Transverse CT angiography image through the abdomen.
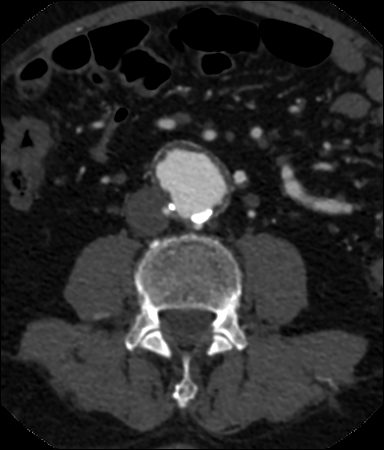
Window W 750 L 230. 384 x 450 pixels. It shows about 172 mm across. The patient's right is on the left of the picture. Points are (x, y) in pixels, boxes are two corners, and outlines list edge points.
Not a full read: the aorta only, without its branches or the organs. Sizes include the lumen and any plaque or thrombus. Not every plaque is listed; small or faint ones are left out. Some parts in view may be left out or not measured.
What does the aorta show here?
Abdominal aorta (152, 141)-(230, 225): aneurysmal, measuring 39 by 34 mm. Patent lumen: outline (174, 149) (203, 153) (218, 168) (225, 184) (221, 203) (194, 212) (189, 218) (179, 215) (171, 198) (171, 191) (163, 187) (156, 176) (156, 165), near 370 HU. Non-calcified plaque or thrombus: outline (153, 177) (158, 179) (164, 191) (169, 191) (170, 198) (165, 203) (161, 202) (156, 192), on the right side; (183, 145), on the anterior side; outline (199, 144) (208, 146) (218, 155) (227, 170) (230, 185) (225, 183) (219, 168) (201, 152), along the left anterior wall. Wall calcification: (171, 206), on the right posterior side; (198, 218), along the posterior wall.